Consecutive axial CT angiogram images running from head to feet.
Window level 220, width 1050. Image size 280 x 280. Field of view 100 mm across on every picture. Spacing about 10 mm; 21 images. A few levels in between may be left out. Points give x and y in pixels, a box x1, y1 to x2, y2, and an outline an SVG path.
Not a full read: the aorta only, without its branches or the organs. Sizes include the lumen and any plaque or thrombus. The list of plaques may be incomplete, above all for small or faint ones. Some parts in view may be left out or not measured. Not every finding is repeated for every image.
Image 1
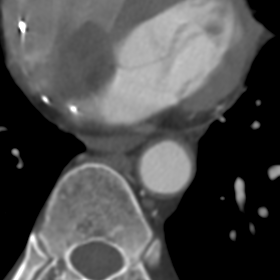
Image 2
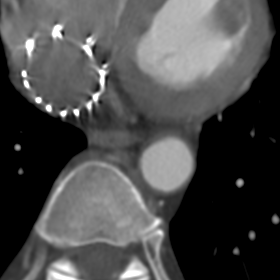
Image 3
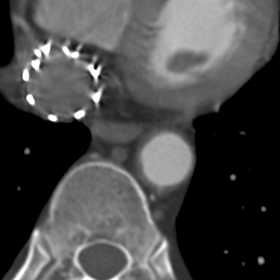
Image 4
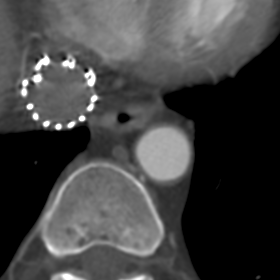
Image 2. Descending thoracic aorta x1=139 y1=135 x2=192 y2=191: not aneurysmal, dissected or narrowed, measuring 21 by 18 mm.
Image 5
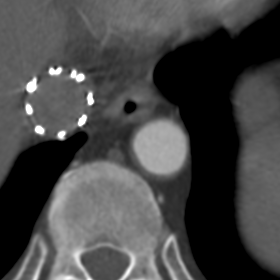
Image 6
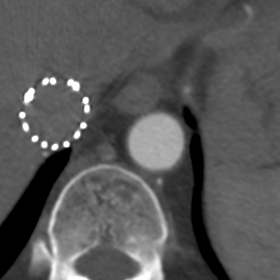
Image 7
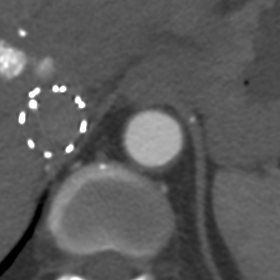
Image 6. Aorta x1=128 y1=113 x2=183 y2=170: no aneurysm, dissection or stenosis, diameter about 21 mm.
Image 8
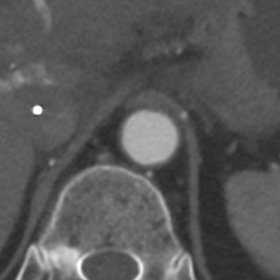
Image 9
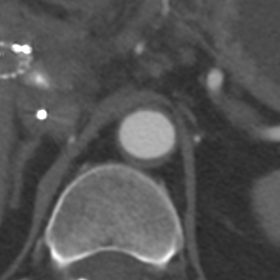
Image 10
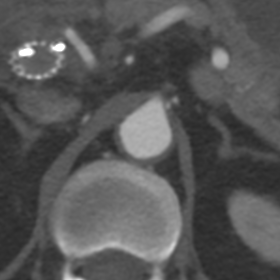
Image 10. Abdominal aorta x1=118 y1=103 x2=172 y2=159: no aneurysm, dissection or stenosis, diameter about 20 mm.
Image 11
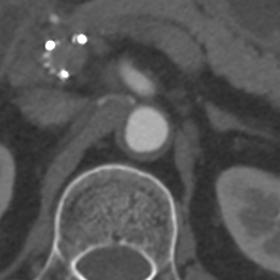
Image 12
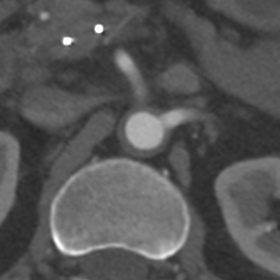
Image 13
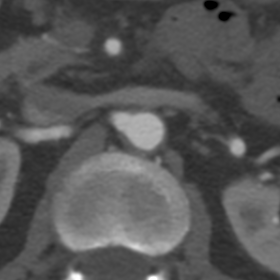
Image 11. Abdominal aorta x1=124 y1=105 x2=168 y2=151: single lumen, without aneurysm or stenosis, diameter about 17 mm.
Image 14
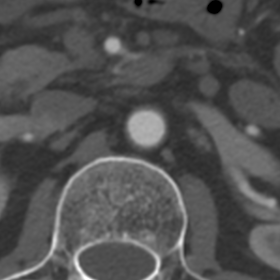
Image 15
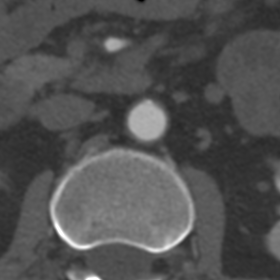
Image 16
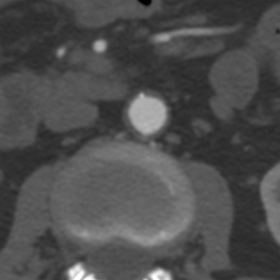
Image 16. Abdominal aorta x1=128 y1=94 x2=166 y2=134: no aneurysm, dissection or stenosis, diameter about 14 mm.
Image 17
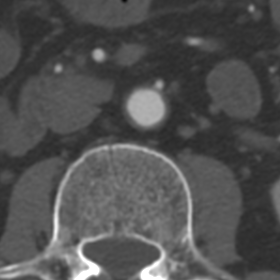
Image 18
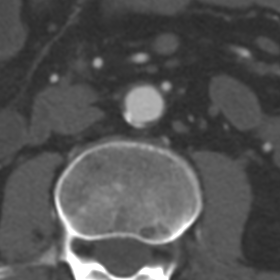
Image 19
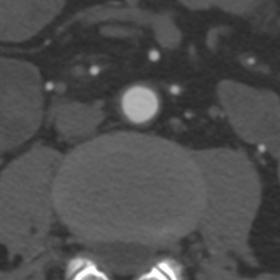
Image 17. Abdominal aorta x1=126 y1=88 x2=164 y2=127: not aneurysmal, dissected or narrowed, about 14 mm across.
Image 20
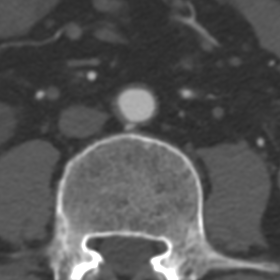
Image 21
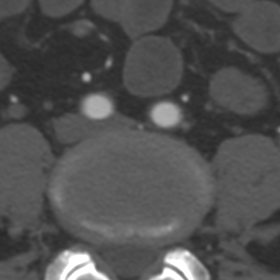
Image 20. Abdominal aorta x1=118 y1=88 x2=155 y2=121: single lumen, without aneurysm or stenosis, 14 x 12 mm.
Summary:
No aneurysm, dissection or stenosis on these images. Atherosclerosis, with aortic wall calcification.